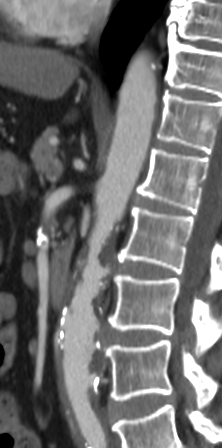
CT angiogram of the abdomen, sagittal view.
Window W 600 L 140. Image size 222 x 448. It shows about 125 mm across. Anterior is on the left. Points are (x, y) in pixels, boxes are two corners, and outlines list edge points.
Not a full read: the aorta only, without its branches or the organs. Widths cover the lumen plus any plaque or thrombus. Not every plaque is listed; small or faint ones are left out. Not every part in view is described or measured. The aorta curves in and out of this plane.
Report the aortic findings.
Aorta from the diaphragm to the abdominal part outline (142, 52) (151, 54) (159, 72) (154, 129) (150, 132) (145, 157) (125, 204) (124, 219) (118, 224) (117, 235) (112, 242) (85, 242) (95, 227) (97, 205) (94, 199) (98, 195) (98, 182) (107, 168) (121, 88) (129, 63): single lumen, without aneurysm or stenosis, up to about 21 mm wide on this picture. Non-calcified wall material: outline (113, 228) (117, 235) (114, 236) (112, 242) (105, 242); (151, 59); (156, 75).
Abdominal aorta (57, 243)-(115, 413): narrowed lumen (stenosis), only partly in this plane. Patent lumen: outline (90, 243) (103, 243) (96, 258) (109, 272) (100, 279) (101, 287) (90, 303) (98, 327) (93, 336) (98, 348) (88, 364) (89, 373) (94, 374) (90, 381) (93, 386) (87, 390) (93, 413) (75, 413) (66, 391) (62, 348) (66, 343) (67, 312) (78, 282) (83, 280). Non-calcified wall material: outline (62, 369) (65, 391) (73, 413) (67, 413) (68, 410) (64, 409) (64, 404) (59, 398) (61, 395) (59, 370); outline (100, 348) (102, 352) (100, 358) (103, 361) (101, 370) (98, 373) (95, 371) (90, 373) (89, 364) (92, 354); outline (105, 243) (113, 243) (114, 246) (113, 259) (115, 262) (111, 273) (110, 268) (102, 267) (97, 258). Wall calcification: (61, 334); (96, 381); (98, 345).